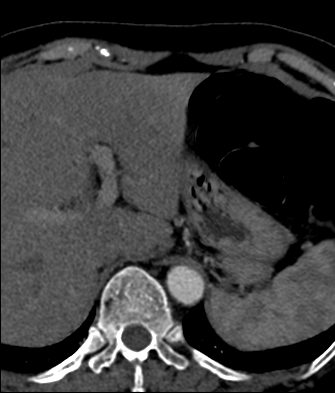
Transverse CT angiography image through the aorta.
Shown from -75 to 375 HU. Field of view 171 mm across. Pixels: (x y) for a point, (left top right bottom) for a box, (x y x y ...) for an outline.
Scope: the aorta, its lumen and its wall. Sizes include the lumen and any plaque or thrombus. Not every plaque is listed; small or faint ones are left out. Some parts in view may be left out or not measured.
Findings:
Aorta outline (176 267 186 267 194 271 202 280 201 295 197 299 183 302 172 293 169 288 168 275): single lumen, without aneurysm or stenosis, 20 x 16 mm.
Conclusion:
No aneurysm, dissection or stenosis here.